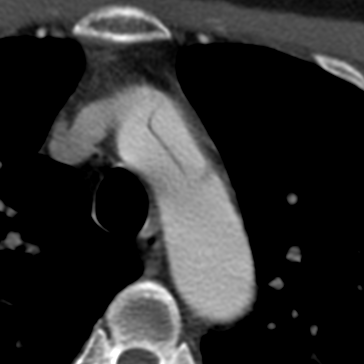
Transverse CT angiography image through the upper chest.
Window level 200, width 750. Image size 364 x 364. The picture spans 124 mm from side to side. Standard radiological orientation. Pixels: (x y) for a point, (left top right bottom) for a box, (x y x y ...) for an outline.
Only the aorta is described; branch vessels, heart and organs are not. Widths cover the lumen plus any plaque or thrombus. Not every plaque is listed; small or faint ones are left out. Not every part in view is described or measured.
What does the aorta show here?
Aortic arch: outline (140 86 160 92 180 110 192 138 225 186 241 220 253 261 253 294 247 310 233 320 204 317 181 296 171 275 156 189 144 173 118 153 116 98 122 92)
- finding: dissection, with two lumens
- size: cut lengthwise, about 28 mm wide
- true lumen: outline (140 86 160 92 180 110 196 145 217 174 216 179 199 179 181 171 156 140 148 122 127 107 116 112 116 98 126 90)
- false lumen: (207 251), near 310 HU